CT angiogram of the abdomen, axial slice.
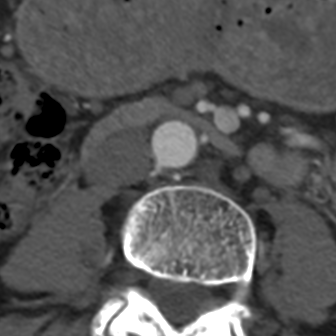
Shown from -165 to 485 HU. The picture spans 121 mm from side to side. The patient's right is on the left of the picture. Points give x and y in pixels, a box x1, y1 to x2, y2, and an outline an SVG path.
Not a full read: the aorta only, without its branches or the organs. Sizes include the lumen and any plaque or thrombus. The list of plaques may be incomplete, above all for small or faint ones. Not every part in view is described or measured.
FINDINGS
Abdominal aorta x1=153 y1=123 x2=194 y2=165: not aneurysmal, dissected or narrowed, 16 x 15 mm. Patent lumen: about 250 HU.
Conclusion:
No aneurysm, dissection or stenosis here.